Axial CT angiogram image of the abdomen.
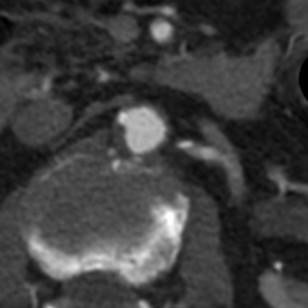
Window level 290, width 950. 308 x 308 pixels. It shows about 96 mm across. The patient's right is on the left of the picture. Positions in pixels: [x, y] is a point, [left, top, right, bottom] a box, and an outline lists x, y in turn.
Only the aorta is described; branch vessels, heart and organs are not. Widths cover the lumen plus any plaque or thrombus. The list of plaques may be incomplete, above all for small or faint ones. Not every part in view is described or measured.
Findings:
Abdominal aorta [114, 105, 167, 158]: not aneurysmal, dissected or narrowed, about 17 mm across. Contrast-filled lumen: outline [141, 105, 151, 107, 167, 129, 165, 138, 154, 149, 134, 154, 125, 141, 125, 123, 127, 112]. Non-calcified wall material: outline [115, 127, 124, 128, 130, 156, 116, 147], along the right posterior wall, near 50 HU.
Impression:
No aneurysm, dissection or stenosis here. Atherosclerosis, with non-calcified plaque or thrombus.